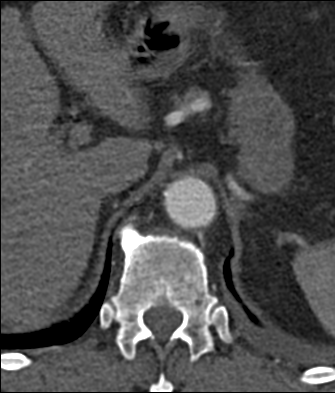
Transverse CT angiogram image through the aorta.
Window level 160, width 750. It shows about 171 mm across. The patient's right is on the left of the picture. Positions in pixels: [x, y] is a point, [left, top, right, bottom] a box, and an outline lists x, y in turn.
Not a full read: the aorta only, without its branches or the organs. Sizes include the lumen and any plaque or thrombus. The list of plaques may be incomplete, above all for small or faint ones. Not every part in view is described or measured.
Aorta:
Aorta outline [185, 178, 199, 179, 210, 189, 214, 199, 214, 214, 205, 224, 183, 226, 170, 216, 166, 208, 162, 190]: no aneurysm, dissection or stenosis, 28 x 24 mm.
Impression:
No aneurysm, dissection or stenosis here.